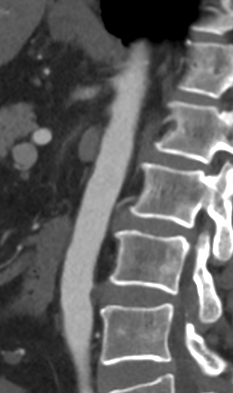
Sagittal CT angiography reformat of the abdominal aorta.
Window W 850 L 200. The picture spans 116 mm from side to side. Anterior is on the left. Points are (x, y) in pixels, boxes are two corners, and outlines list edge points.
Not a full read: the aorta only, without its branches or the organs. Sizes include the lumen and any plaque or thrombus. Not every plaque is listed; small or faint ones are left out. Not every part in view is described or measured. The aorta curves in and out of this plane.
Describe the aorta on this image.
Aorta from the diaphragm to the abdominal part outline (134, 60) (145, 62) (143, 88) (123, 180) (92, 272) (86, 364) (78, 364) (68, 342) (64, 314) (59, 313) (66, 250) (112, 119) (111, 107) (118, 96) (115, 79): not aneurysmal, dissected or narrowed, cut off-center by this plane.